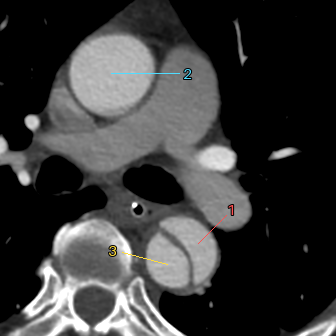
Transverse CT angiography image through the chest.
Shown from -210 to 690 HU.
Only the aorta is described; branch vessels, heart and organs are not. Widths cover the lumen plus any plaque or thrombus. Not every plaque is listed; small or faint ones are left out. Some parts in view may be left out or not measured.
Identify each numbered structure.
1. False lumen of the descending thoracic aorta.
2. Patent lumen of the ascending aorta.
3. True lumen of the descending thoracic aorta.
Dissection of the descending thoracic aorta. The ascending aorta is spared here and on the rest of the scan: Stanford type B.